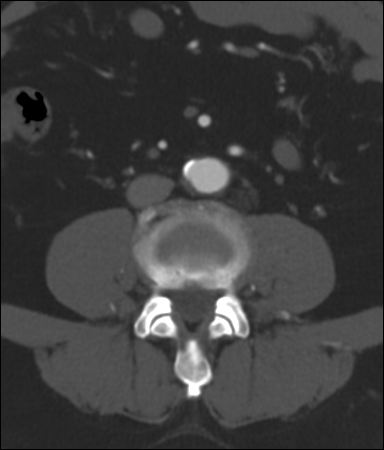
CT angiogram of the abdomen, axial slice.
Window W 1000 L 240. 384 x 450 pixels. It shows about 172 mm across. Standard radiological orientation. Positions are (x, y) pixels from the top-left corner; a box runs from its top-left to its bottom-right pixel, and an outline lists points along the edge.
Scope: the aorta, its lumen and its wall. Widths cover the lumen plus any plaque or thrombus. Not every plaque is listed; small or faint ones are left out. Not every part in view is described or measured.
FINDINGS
Abdominal aorta (182, 156)-(228, 194): not aneurysmal, dissected or narrowed, 22 x 17 mm. Lumen: outline (204, 158) (220, 161) (228, 171) (227, 182) (220, 189) (215, 187) (212, 192) (198, 191) (187, 175) (195, 164) (195, 159). Non-calcified wall material: outline (182, 177) (189, 180) (197, 194) (192, 194) (186, 189), along the right posterior wall, about 40 HU. Calcified plaque: (188, 165), along the right anterior wall.
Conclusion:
No aneurysm, dissection or stenosis here. Atherosclerosis, with calcified and non-calcified wall material.